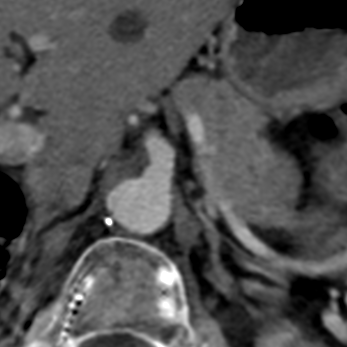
Transverse CT angiography image through the aorta.
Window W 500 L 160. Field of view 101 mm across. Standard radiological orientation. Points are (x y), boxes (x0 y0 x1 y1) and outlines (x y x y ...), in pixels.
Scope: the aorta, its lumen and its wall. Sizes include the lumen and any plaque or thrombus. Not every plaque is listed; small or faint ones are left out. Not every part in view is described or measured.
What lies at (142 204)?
Patent lumen of the aorta.
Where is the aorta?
Outline (151 166 164 166 170 172 170 213 151 232 137 232 111 216 109 194 120 183 139 178).
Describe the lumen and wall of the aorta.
Patent lumen: near 220 HU.
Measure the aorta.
21 x 17 mm.
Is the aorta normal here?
Not aneurysmal, dissected or narrowed.